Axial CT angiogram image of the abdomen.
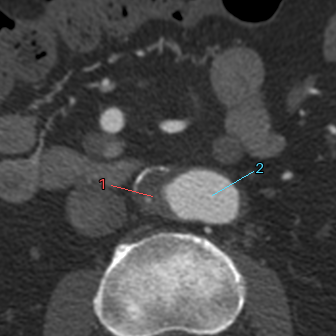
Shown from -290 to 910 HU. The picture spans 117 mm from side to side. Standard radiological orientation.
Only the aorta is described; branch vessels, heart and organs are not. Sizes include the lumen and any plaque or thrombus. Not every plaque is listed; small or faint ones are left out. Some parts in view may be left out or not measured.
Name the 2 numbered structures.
1. Non-calcified wall material in the abdominal aorta.
2. Patent lumen of the abdominal aorta.
No aneurysm, dissection or stenosis here. Atherosclerosis, with non-calcified plaque or thrombus.